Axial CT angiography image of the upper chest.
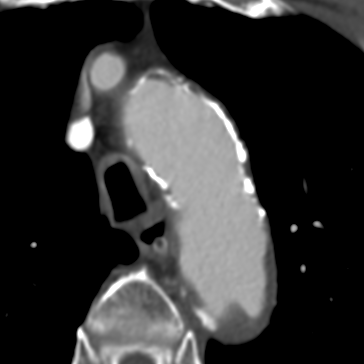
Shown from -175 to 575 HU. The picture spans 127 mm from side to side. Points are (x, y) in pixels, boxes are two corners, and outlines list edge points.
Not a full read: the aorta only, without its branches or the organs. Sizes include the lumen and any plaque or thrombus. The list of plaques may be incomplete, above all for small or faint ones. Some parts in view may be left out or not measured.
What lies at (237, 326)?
Non-calcified wall material in the aortic arch.
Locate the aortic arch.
Outline (154, 70) (174, 72) (210, 97) (245, 147) (249, 178) (266, 214) (274, 295) (260, 328) (239, 341) (206, 336) (183, 309) (173, 214) (158, 184) (144, 172) (141, 159) (125, 145) (121, 99) (141, 76).
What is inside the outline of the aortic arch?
Contrast-filled lumen: outline (169, 74) (181, 93) (199, 93) (193, 103) (205, 105) (224, 128) (239, 184) (264, 223) (266, 284) (255, 317) (235, 307) (215, 321) (202, 306) (179, 266) (177, 197) (167, 179) (135, 153) (141, 140) (123, 134) (123, 97) (132, 100) (143, 85), near 320 HU. Non-calcified wall material: outline (180, 279) (195, 291) (199, 299) (200, 304) (193, 306) (193, 317) (188, 316) (181, 305) (179, 295) (185, 291) (179, 290); outline (267, 249) (272, 250) (274, 295) (264, 322) (254, 334) (239, 341) (210, 338) (211, 333) (219, 330) (219, 322) (235, 308) (254, 319) (261, 313) (267, 284) (264, 259). Calcified plaque: (142, 81); (151, 172); (174, 204); (205, 319); (241, 153); (261, 212).
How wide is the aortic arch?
Cut lengthwise, about 34 mm wide.
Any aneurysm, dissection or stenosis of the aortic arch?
No dissection or stenosis seen; the true width is hard to judge on this cut.